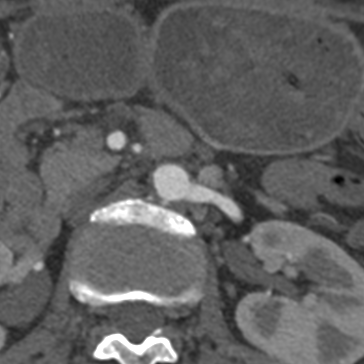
Axial CT angiography image of the abdomen.
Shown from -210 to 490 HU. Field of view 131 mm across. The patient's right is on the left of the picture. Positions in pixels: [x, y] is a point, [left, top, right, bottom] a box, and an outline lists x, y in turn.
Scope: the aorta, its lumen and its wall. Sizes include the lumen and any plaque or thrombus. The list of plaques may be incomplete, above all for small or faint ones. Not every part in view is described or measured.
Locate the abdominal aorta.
Outline [166, 166, 179, 167, 185, 173, 185, 192, 178, 198, 166, 198, 158, 192, 155, 173].
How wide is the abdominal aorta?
About 12 mm across.
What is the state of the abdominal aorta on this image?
Single lumen, without aneurysm or stenosis.
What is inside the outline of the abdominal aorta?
Patent lumen: about 300 HU.